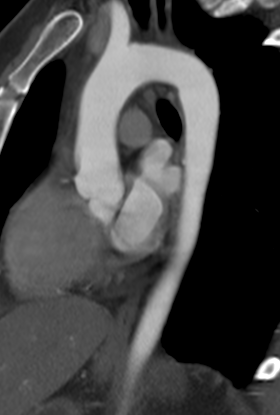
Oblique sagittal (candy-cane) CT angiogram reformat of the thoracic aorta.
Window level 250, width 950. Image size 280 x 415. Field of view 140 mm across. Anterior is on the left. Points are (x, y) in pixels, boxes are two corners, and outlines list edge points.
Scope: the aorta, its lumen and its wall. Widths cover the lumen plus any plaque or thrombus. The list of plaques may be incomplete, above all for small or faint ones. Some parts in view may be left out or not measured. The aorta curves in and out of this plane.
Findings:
Aorta from the ascending part to the descending thoracic part outline (123, 30) (128, 31) (129, 45) (193, 57) (214, 85) (217, 106) (210, 160) (195, 233) (181, 252) (188, 125) (174, 81) (146, 76) (125, 97) (113, 122) (115, 162) (108, 173) (98, 174) (81, 161) (78, 136) (84, 93) (114, 32): unremarkable, up to about 22 mm wide on this picture.
Descending thoracic aorta outline (171, 275) (171, 293) (167, 296) (167, 306) (163, 309) (163, 316) (159, 319) (155, 336) (151, 339) (144, 355) (141, 354) (140, 358) (138, 356) (135, 358) (135, 343) (140, 336) (144, 318): unremarkable, cut off-center by this plane.
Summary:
Normal aorta here.